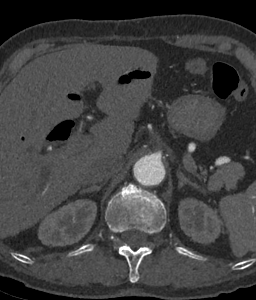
CT angiogram of the aorta, axial slice.
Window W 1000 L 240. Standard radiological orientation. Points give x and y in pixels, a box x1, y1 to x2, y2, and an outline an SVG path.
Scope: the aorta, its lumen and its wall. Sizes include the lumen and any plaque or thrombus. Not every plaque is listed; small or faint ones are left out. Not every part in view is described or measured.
Findings:
Aorta x1=132 y1=153 x2=166 y2=187: no dissection or stenosis seen. Contrast-filled lumen: (x=154, y=177).
Summary:
No dissection or stenosis here.